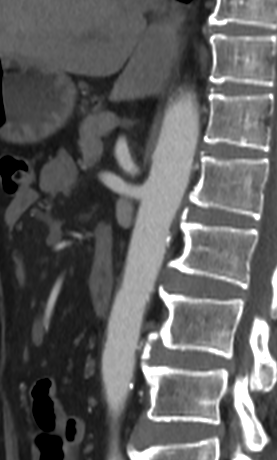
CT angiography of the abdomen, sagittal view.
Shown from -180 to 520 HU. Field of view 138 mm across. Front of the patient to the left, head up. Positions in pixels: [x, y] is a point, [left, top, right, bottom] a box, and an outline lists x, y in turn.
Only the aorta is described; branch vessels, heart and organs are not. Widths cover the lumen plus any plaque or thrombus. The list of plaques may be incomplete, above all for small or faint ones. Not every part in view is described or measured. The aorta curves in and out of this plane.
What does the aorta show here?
Abdominal aorta: outline [178, 101, 190, 101, 196, 117, 189, 173, 167, 228, 170, 243, 163, 250, 142, 307, 131, 388, 118, 408, 111, 408, 103, 370, 111, 316, 143, 205, 140, 195, 151, 175, 166, 114]
- finding: no aneurysm, dissection or stenosis
- size: greatest width here about 19 mm
- wall calcification: [131, 385]; [168, 239]